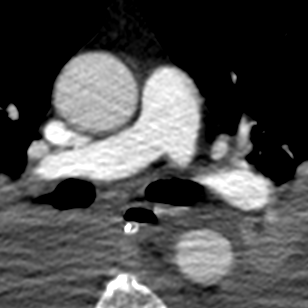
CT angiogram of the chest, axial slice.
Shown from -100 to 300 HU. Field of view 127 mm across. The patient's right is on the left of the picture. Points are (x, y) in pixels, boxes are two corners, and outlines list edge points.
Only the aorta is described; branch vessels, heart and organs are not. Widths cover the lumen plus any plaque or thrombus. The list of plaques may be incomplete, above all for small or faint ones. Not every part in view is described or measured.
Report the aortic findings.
Ascending aorta (55, 52)-(137, 131): not aneurysmal, dissected or narrowed, diameter about 34 mm. Patent lumen: near 190 HU.
Descending aorta (175, 229)-(234, 282): not aneurysmal, dissected or narrowed, 25 x 22 mm.